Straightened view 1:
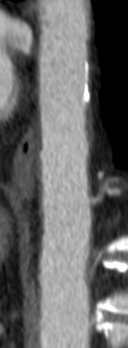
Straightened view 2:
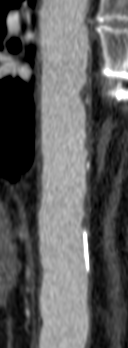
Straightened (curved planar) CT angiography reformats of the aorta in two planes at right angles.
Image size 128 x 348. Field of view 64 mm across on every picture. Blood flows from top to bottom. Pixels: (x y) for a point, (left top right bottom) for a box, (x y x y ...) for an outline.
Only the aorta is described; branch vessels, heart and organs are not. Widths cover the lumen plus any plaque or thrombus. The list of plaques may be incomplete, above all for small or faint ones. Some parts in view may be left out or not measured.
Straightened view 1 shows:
Descending thoracic aorta outline (43 0 86 0 91 87 87 195 91 197 87 208 91 260 86 295 91 301 87 313 92 316 88 347 40 347 40 60 35 55 43 41): not aneurysmal, dissected or narrowed, up to about 26 mm wide on this picture. Non-calcified wall material: (40 142); (41 210); (86 127). Wall calcification: (86 95).
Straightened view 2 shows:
Descending thoracic aorta outline (44 0 86 0 85 8 90 10 86 30 91 45 88 347 36 347 42 287 36 201 41 49 37 39 41 35 38 6): single lumen, without aneurysm or stenosis, up to about 26 mm wide on this picture. Non-calcified wall material: (40 162); (86 208). Wall calcification: (85 243).
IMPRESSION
No aneurysm, dissection or stenosis here. Calcified and non-calcified wall material.